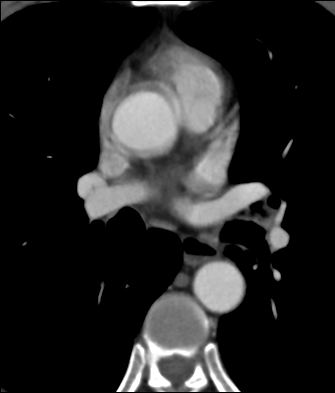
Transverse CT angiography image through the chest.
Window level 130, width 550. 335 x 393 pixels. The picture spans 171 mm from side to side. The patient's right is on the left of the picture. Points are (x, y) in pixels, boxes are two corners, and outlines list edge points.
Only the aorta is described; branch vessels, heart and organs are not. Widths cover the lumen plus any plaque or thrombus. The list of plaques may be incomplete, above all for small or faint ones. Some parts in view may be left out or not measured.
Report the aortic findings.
Proximal ascending aorta: outline (139, 90) (153, 90) (162, 94) (184, 113) (184, 122) (177, 127) (172, 143) (162, 152) (147, 156) (140, 156) (134, 152) (125, 154) (111, 137) (111, 109) (123, 98)
- finding: borderline calibre; not dissected or narrowed
- size: measuring 38 by 34 mm
Descending thoracic aorta: outline (210, 262) (229, 263) (235, 267) (243, 279) (243, 292) (240, 299) (227, 311) (212, 311) (195, 294) (194, 280) (197, 272)
- finding: not aneurysmal, dissected or narrowed
- size: diameter about 26 mm